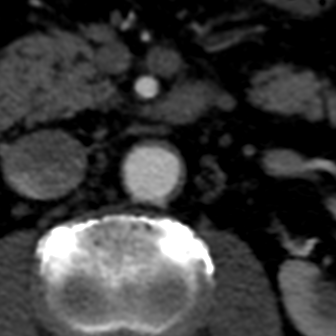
CT angiography of the abdomen, axial slice.
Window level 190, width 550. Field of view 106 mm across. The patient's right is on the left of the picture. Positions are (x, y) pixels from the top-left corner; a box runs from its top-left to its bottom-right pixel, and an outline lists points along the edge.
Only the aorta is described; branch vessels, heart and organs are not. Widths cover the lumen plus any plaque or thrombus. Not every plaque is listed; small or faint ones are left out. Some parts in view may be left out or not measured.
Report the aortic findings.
Abdominal aorta: (125, 144)-(184, 200)
- finding: not aneurysmal, dissected or narrowed
- size: diameter about 19 mm